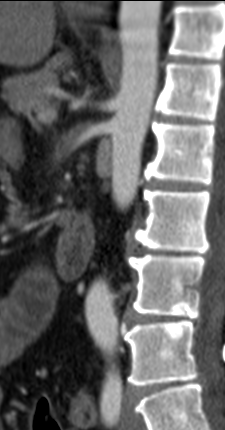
CT angiography of the abdomen, sagittal view.
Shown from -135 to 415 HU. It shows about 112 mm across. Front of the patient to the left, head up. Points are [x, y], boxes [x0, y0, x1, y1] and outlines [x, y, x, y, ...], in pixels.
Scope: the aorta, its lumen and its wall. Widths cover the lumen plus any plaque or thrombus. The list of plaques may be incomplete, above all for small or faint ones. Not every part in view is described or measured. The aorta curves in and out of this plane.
Aorta:
Aorta from the descending thoracic part to the abdominal part outline [122, 1, 161, 1, 158, 10, 157, 76, 153, 104, 139, 151, 138, 185, 127, 205, 119, 205, 112, 181, 112, 130, 123, 73, 123, 46, 119, 37, 122, 28, 120, 23]: no aneurysm, dissection or stenosis, up to about 18 mm wide on this picture.
Abdominal aorta outline [95, 282, 104, 282, 113, 295, 111, 306, 117, 318, 118, 333, 116, 348, 112, 353, 103, 351, 88, 326, 85, 301]: single lumen, without aneurysm or stenosis, up to about 14 mm wide on this picture.
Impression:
No aneurysm, dissection or stenosis here.